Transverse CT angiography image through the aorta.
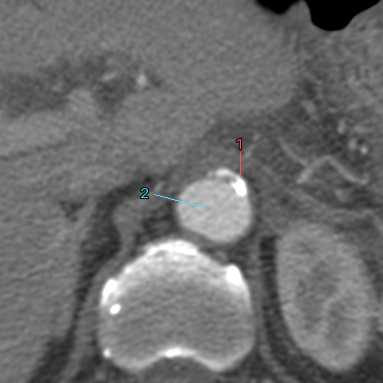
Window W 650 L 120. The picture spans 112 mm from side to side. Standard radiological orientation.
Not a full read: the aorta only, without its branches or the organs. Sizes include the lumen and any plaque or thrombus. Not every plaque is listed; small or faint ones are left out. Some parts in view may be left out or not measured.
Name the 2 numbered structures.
1. Wall calcification in the aorta.
2. Lumen of the aorta.
No aneurysm, dissection or stenosis here. Aortic wall calcification.